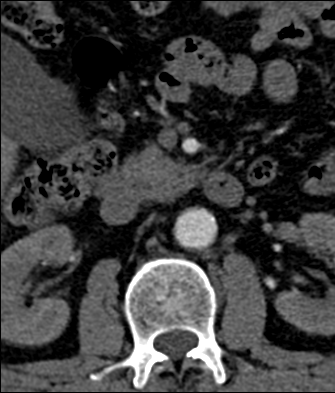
Axial CT angiogram image of the abdomen.
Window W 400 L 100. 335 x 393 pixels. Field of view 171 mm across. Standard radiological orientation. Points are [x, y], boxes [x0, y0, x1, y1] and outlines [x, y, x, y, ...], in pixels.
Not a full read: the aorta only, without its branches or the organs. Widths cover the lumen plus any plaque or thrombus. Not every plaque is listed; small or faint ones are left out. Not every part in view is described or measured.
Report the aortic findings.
Abdominal aorta: [176, 210, 215, 247]
- finding: not aneurysmal, dissected or narrowed
- size: measuring 21 by 19 mm